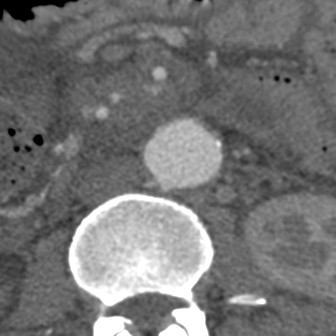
Transverse CT angiography image through the abdomen.
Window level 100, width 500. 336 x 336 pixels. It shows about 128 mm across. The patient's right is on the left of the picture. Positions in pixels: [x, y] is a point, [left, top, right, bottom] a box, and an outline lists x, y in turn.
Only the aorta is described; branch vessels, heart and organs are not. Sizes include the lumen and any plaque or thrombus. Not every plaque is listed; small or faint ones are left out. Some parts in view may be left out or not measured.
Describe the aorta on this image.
Abdominal aorta: [144, 120, 221, 188]
- finding: aneurysmal
- size: measuring 29 by 26 mm